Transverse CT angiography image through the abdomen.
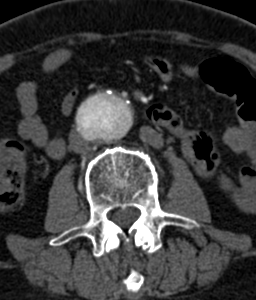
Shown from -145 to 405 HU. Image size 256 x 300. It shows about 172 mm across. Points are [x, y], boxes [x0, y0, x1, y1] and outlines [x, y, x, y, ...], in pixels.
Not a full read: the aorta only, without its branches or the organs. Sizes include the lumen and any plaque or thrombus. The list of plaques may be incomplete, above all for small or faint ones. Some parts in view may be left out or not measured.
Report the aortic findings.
Abdominal aorta: [77, 90, 132, 142]
- finding: aneurysmal dilatation
- size: measuring 38 by 34 mm
- non-calcified plaque or thrombus: outline [97, 137, 106, 138, 108, 140, 112, 138, 116, 139, 110, 142, 91, 141], on the posterior side, about 80 HU
- calcified plaque: [109, 92], along the anterior wall; [127, 102], along the left anterior wall